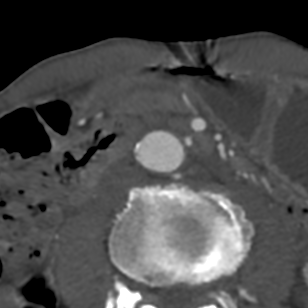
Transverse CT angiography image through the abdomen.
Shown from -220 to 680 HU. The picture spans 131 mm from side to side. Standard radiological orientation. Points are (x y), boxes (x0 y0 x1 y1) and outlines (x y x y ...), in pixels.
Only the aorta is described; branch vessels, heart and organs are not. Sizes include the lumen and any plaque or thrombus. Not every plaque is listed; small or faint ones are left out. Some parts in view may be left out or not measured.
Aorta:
Abdominal aorta (141 133 181 170): not aneurysmal, dissected or narrowed, about 17 mm across. Patent lumen: about 360 HU.
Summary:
No aneurysm, dissection or stenosis here.